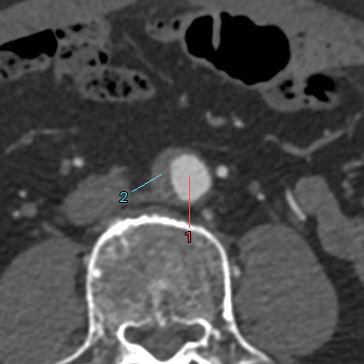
Axial CT angiogram image of the abdomen.
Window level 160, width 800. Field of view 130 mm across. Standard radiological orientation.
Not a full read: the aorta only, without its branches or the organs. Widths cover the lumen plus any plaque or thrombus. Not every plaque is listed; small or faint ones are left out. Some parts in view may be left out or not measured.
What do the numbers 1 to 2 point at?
1. Lumen of the abdominal aorta.
2. Non-calcified plaque or thrombus in the abdominal aorta.
No aneurysm, dissection or stenosis here. Non-calcified plaque or thrombus.